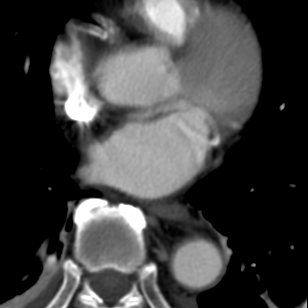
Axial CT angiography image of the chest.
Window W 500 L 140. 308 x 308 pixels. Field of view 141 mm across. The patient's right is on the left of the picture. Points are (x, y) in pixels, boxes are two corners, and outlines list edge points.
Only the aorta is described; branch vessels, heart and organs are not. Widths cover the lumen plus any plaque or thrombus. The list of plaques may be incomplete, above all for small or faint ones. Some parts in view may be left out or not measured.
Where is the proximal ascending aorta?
Outline (146, 48) (161, 48) (168, 54) (170, 69) (177, 75) (178, 85) (166, 97) (151, 104) (106, 98) (100, 87) (100, 69) (118, 54) (130, 54).
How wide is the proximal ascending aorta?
About 26 mm wide, cut at a slant.
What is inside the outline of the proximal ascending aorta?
Lumen: near 220 HU.
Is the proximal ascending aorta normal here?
No aneurysm, dissection or stenosis.
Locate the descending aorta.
Outline (197, 241) (207, 242) (216, 250) (221, 260) (221, 267) (206, 284) (188, 285) (175, 275) (174, 260) (176, 253) (182, 247).
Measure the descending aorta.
22 x 20 mm.
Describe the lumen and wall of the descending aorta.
Lumen: about 200 HU.
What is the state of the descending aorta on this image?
Single lumen, without aneurysm or stenosis.